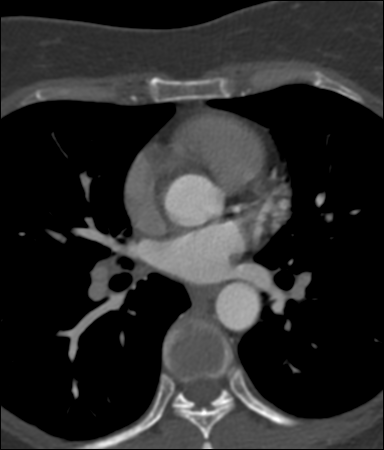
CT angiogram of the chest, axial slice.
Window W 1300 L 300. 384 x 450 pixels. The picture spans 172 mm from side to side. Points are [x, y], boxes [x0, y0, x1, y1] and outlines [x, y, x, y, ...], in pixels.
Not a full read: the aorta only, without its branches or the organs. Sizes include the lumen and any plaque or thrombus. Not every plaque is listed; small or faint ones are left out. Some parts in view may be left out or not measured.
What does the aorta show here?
Ascending aorta: [165, 174, 222, 225]
- finding: unremarkable
- size: about 25 mm across
Descending thoracic aorta: [216, 282, 258, 329]
- finding: unremarkable
- size: 22 x 19 mm
- patent lumen: near 490 HU